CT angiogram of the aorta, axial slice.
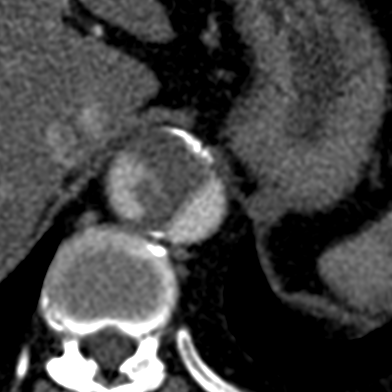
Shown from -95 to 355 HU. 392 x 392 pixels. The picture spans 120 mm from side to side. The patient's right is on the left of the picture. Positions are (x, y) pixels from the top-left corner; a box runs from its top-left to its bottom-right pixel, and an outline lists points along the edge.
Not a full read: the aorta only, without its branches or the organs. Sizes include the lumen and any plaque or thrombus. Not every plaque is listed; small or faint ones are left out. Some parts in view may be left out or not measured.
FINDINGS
Aorta outline (163, 125) (185, 129) (212, 152) (210, 174) (220, 186) (220, 214) (194, 240) (159, 238) (150, 231) (128, 225) (108, 198) (106, 178) (114, 154) (130, 138): dissected and aneurysmal, diameter about 35 mm. True lumen: outline (213, 180) (220, 186) (218, 220) (194, 240) (172, 240) (167, 233) (173, 222), along the left posterior wall. False lumen: outline (123, 159) (134, 168) (139, 164) (142, 167) (131, 197) (142, 211) (130, 218) (121, 210) (123, 204) (113, 196) (112, 171), on the right side, about 180 HU. Non-calcified plaque or thrombus: outline (155, 129) (180, 136) (181, 150) (207, 164) (210, 182) (192, 198) (168, 231) (161, 227) (141, 231) (126, 222) (143, 211) (132, 198) (143, 167) (139, 163) (134, 167) (126, 157) (119, 159) (113, 170) (108, 167) (114, 154) (130, 138), about 50 HU. Calcified plaque: (197, 147), on the left anterior side.
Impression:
Aneurysm with dissection of the aorta. Aortic wall calcification.